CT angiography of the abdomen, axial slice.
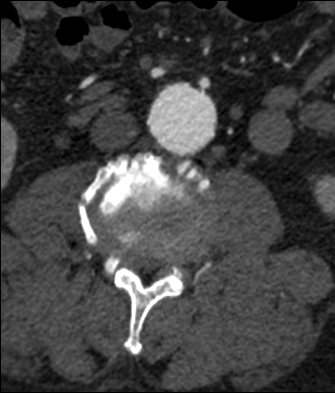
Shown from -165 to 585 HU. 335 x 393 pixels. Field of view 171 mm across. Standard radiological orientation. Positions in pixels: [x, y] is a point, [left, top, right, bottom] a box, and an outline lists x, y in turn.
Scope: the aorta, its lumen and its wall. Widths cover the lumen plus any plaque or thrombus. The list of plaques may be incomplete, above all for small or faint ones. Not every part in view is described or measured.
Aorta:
Abdominal aorta [147, 83, 215, 154]: aneurysmal, 36 x 35 mm.
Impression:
Aneurysm of the abdominal aorta.